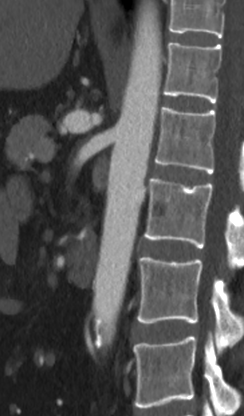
CT angiogram of the abdomen, sagittal view.
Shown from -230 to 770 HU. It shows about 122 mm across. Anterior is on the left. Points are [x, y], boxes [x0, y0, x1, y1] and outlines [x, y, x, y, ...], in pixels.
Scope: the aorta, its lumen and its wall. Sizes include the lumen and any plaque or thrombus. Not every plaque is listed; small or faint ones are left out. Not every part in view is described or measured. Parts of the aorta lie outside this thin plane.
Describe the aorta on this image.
Aorta from the diaphragm to the abdominal part outline [144, 11, 152, 11, 159, 32, 154, 118, 159, 124, 152, 160, 142, 179, 145, 190, 117, 311, 115, 345, 107, 358, 99, 358, 101, 352, 94, 344, 92, 283, 101, 251, 114, 148, 110, 131, 121, 116, 135, 35]: not aneurysmal, dissected or narrowed, greatest width here about 21 mm. Non-calcified wall material: outline [113, 333, 115, 344, 111, 346, 106, 358, 100, 358, 102, 344, 109, 342]; [156, 123]. Wall calcification: [98, 343].